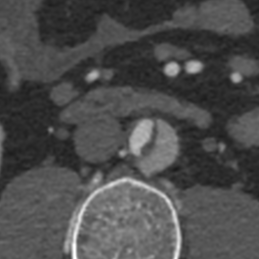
Axial CT angiogram image of the abdomen.
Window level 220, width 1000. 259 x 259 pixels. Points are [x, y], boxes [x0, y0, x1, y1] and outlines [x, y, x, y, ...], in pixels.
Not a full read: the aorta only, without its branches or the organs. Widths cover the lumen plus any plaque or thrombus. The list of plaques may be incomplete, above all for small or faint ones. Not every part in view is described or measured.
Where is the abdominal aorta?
[129, 119, 176, 171].
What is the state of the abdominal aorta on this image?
Dissected, with a true and a false lumen.
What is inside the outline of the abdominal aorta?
True lumen: [142, 133], on the right anterior side, near 390 HU. False lumen: [165, 148], on the left posterior side, near 220 HU.